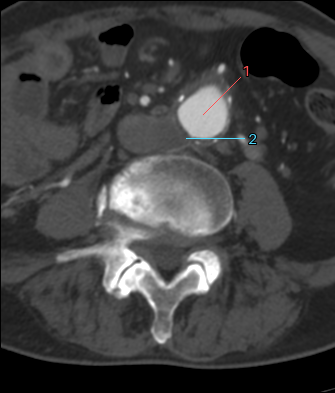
CT angiogram of the abdomen, axial slice.
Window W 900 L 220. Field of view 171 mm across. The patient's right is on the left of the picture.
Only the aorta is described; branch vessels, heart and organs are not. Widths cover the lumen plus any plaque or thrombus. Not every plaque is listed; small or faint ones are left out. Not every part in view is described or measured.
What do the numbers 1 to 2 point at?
1. Lumen of the abdominal aorta.
2. Non-calcified plaque or thrombus in the abdominal aorta.
Aneurysm of the abdominal aorta. Non-calcified plaque or thrombus.